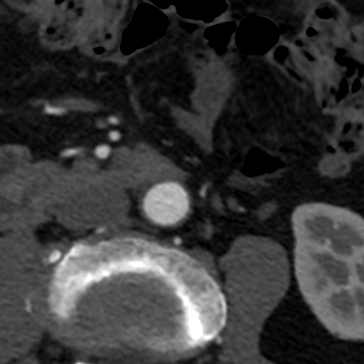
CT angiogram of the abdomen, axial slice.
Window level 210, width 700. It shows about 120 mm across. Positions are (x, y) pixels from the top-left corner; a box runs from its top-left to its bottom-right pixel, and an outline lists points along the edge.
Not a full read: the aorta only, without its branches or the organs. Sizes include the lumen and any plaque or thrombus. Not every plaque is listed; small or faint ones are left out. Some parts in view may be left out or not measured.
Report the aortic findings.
Abdominal aorta (141, 180)-(187, 226): no aneurysm, dissection or stenosis, 16 x 16 mm. Lumen: near 340 HU.